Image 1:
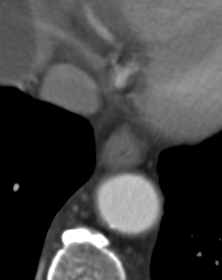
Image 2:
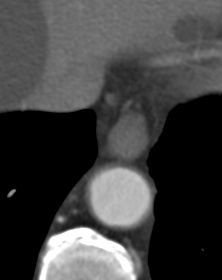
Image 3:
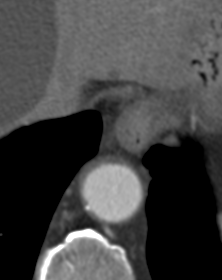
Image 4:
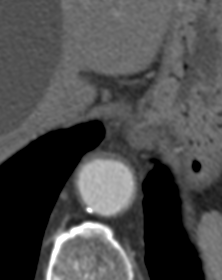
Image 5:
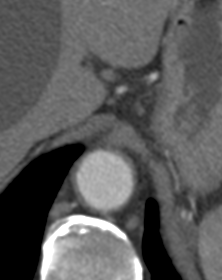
CT angiography of the aorta, axial stack going downward.
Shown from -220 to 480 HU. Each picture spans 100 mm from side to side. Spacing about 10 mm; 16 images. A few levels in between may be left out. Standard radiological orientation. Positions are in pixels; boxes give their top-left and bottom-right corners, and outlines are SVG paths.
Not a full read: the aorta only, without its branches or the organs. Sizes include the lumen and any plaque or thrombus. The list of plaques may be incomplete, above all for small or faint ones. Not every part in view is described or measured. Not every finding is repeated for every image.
Image 3. Descending aorta x1=85 y1=165 x2=139 y2=219: no aneurysm, dissection or stenosis, 26 x 25 mm.
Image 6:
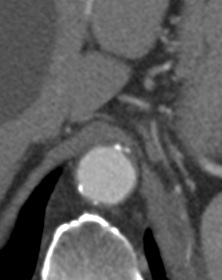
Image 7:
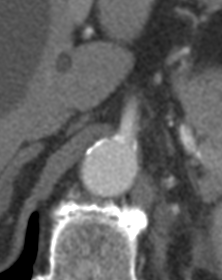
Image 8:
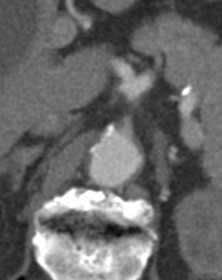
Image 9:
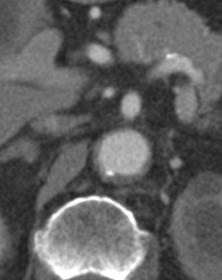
Image 8. Aorta x1=91 y1=131 x2=139 y2=185: not aneurysmal, dissected or narrowed, 25 x 21 mm. Calcified plaque: (x=109, y=133), on the anterior side.
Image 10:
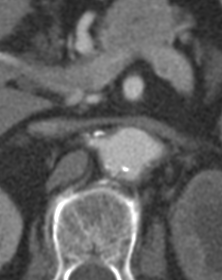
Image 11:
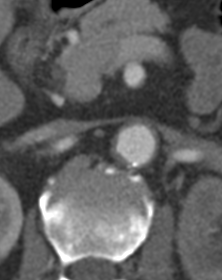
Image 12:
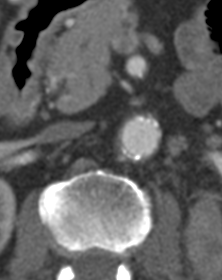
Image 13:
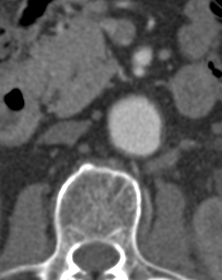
Image 10. Aorta x1=91 y1=128 x2=158 y2=182: mild dilatation, about 27 mm across. Lumen: (x=119, y=148). Non-calcified plaque or thrombus: (x=142, y=173), on the left posterior side. Calcified plaque: (x=97, y=133), on the right anterior side; (x=125, y=169), along the posterior wall.
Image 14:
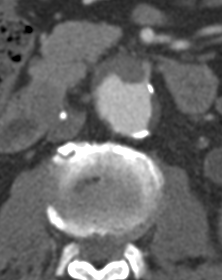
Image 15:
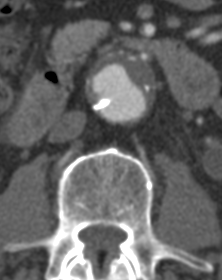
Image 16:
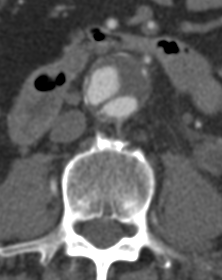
Image 16. Abdominal aorta x1=85 y1=54 x2=149 y2=118: aneurysmal, diameter about 30 mm. Lumen: (x=104, y=83), on the right side; (x=120, y=107), on the posterior side. Non-calcified plaque or thrombus: (x=131, y=81), along the left anterior wall.
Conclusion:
Aneurysm of the abdominal aorta, seen from images 14 to 16, widest on image 15 (short axis about 32 mm). Mild dilatation of the aorta, seen on image 10. Calcified and non-calcified wall material.